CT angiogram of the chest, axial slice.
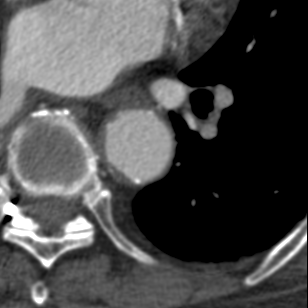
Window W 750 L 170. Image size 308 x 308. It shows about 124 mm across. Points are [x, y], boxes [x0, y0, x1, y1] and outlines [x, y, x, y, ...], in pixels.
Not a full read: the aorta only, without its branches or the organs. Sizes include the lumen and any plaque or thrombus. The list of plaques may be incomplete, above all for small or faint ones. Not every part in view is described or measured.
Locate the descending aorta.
Outline [146, 109, 157, 112, 157, 119, 169, 133, 169, 157, 164, 167, 152, 178, 135, 183, 108, 159, 106, 124, 122, 112].
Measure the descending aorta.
Diameter about 28 mm.
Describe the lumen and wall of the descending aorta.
Contrast-filled lumen: about 270 HU. Wall calcification: [137, 180], on the posterior side.
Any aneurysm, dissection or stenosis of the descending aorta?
No aneurysm, dissection or stenosis.